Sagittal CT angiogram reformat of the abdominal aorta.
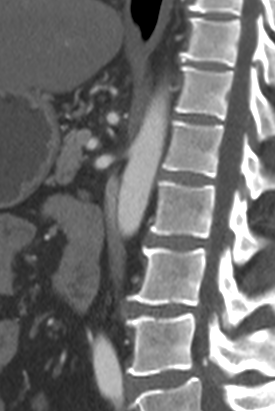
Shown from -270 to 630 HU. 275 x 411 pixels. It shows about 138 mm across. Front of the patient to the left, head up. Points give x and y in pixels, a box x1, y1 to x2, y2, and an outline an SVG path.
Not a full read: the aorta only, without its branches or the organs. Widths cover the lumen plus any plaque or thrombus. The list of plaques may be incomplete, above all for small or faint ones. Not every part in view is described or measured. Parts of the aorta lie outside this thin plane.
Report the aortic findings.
Abdominal aorta: outline M155 100H162L164 103V130L160 155L141 219L130 234H123L118 220V204L123 176L130 161L128 151L142 129L146 115L151 106L155 104Z
- finding: unremarkable
- size: cut off-center by this plane
Abdominal aorta: x1=94 y1=339 x2=122 y2=395
- finding: normal
- size: greatest width here about 12 mm